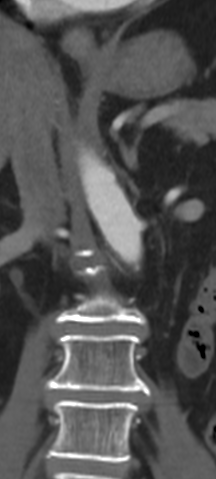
CT angiogram of the abdomen, coronal view.
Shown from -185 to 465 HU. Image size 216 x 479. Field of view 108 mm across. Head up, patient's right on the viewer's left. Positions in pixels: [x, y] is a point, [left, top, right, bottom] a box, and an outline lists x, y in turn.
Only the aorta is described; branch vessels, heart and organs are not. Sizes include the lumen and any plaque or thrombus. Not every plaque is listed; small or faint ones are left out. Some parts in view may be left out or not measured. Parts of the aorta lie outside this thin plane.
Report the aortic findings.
Abdominal aorta outline [83, 156, 92, 156, 112, 174, 130, 212, 141, 223, 141, 229, 138, 231, 138, 253, 134, 260, 126, 260, 108, 241, 90, 207, 86, 186, 83, 182]: not aneurysmal, dissected or narrowed, greatest width here about 17 mm.